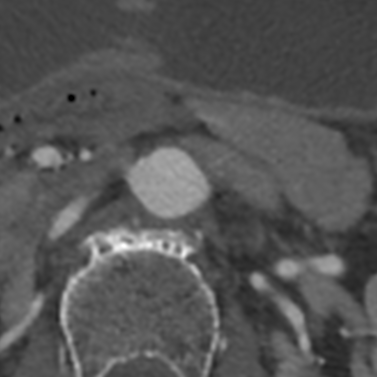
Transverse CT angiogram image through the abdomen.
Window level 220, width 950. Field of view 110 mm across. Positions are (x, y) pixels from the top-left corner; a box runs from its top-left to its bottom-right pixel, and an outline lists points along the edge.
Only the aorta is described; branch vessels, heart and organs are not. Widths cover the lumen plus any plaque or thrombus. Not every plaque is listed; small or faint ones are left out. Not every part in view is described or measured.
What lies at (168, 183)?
Patent lumen of the abdominal aorta.
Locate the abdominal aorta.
(129, 145)-(209, 218).
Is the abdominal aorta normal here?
No aneurysm, dissection or stenosis.
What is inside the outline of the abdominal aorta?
Patent lumen: near 320 HU.
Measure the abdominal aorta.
23 x 20 mm.